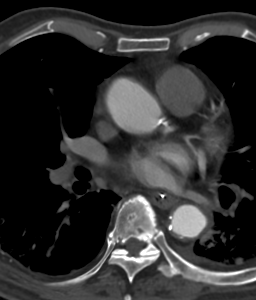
Transverse CT angiogram image through the chest.
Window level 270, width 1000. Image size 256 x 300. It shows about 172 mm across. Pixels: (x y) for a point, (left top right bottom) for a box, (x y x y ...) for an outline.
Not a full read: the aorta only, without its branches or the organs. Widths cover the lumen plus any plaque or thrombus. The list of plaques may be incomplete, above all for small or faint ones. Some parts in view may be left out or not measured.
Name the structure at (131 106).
Lumen of the ascending aorta.
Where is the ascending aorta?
(106 78 169 132).
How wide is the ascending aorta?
About 30 mm wide, cut at a slant.
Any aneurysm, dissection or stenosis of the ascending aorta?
Single lumen, without aneurysm or stenosis.
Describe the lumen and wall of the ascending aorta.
Lumen: about 370 HU. Calcified plaque: (160 121), on the left posterior side.
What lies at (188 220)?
Lumen of the descending thoracic aorta.
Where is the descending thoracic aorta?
(168 201 209 241).
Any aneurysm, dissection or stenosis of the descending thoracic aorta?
Not aneurysmal, dissected or narrowed.
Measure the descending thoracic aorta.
28 x 27 mm.
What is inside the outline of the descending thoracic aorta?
Lumen: (188 220), about 510 HU. Non-calcified plaque or thrombus: outline (185 201 193 201 200 204 206 210 209 217 209 225 206 232 200 238 193 241 184 240 187 237 196 237 206 226 207 219 196 206 181 203), on the left side, near 50 HU. Calcified plaque: (170 227), along the right wall; (171 217), on the right side.